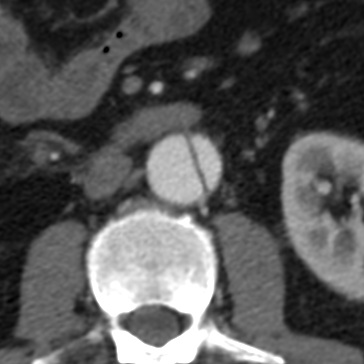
Transverse CT angiogram image through the abdomen.
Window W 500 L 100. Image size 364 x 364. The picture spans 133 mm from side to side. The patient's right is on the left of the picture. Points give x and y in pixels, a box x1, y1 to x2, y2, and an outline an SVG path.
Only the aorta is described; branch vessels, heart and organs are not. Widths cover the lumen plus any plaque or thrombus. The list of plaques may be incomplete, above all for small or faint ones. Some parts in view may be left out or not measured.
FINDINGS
Abdominal aorta outline M169 136H203L214 147L220 160L216 185L190 203H172L151 187L148 160L151 152Z: dissection, with two lumens, diameter about 26 mm. True lumen: outline M194 136L205 138L220 160V172L213 188H208L199 168L191 141Z, on the left side. False lumen: outline M169 136L185 138L202 185V190L198 191L201 196L190 203L171 202L151 187L148 160L151 152Z, along the right wall, near 220 HU.
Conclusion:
Dissection of the abdominal aorta.